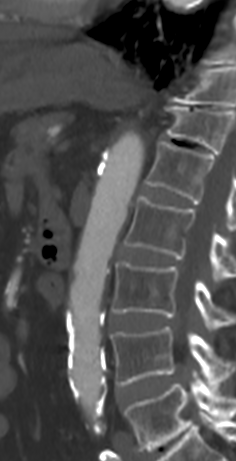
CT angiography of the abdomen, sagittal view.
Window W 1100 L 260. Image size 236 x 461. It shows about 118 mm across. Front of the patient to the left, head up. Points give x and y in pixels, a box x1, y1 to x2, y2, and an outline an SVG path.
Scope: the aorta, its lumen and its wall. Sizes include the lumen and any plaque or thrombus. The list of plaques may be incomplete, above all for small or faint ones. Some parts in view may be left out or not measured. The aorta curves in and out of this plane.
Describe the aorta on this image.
Abdominal aorta outline M127 126L141 127L143 160L129 216L116 242L112 265L105 279L106 368L103 376L106 388L99 415L104 423H86L82 418L84 410L73 397L66 378V302L70 269L90 210L99 164L104 152L115 142L116 132Z: single lumen, without aneurysm or stenosis, up to about 20 mm wide on this picture. Lumen: outline M129 131L137 134L143 144V160L125 221L105 271L101 313L98 315L101 339L97 385L100 392L89 417L79 403L80 390L71 376L76 330L72 322L73 310L68 305L69 292L95 185L105 173L110 147Z, near 350 HU. Non-calcified plaque or thrombus: (x=86, y=419); outline M127 126L140 127L141 133L129 130L116 138V132Z. Calcified plaque: (x=69, y=325); (x=76, y=393); (x=98, y=410); (x=100, y=169); (x=102, y=317); (x=103, y=364).